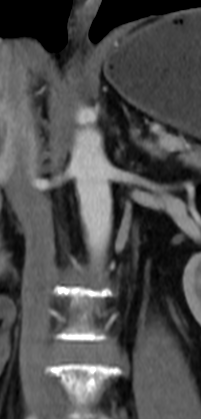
Coronal CT angiography reformat of the abdominal aorta.
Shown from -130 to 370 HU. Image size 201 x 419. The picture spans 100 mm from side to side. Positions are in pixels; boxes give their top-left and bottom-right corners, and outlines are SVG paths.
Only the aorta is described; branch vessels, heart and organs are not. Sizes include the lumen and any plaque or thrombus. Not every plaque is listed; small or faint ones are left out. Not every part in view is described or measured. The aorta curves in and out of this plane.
FINDINGS
Abdominal aorta x1=73 y1=129 x2=109 y2=248: no aneurysm, dissection or stenosis, greatest width here about 15 mm.
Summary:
No aneurysm, dissection or stenosis here.